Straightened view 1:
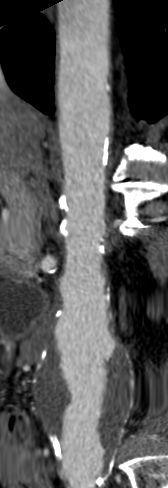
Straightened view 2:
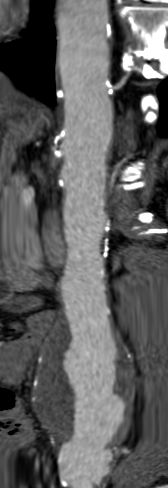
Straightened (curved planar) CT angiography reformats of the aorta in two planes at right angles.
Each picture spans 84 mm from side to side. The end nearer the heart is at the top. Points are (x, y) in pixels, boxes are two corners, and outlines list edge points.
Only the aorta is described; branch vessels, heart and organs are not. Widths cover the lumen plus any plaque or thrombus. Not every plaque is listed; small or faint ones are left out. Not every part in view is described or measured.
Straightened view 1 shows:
Aorta from the descending thoracic part to the abdominal part outline (63, 0) (108, 0) (108, 133) (113, 141) (102, 159) (108, 161) (103, 169) (105, 229) (99, 263) (104, 266) (106, 282) (56, 281) (65, 273) (68, 253) (60, 230) (66, 212) (58, 199) (64, 192) (66, 172) (56, 105) (61, 56) (57, 5): not aneurysmal, dissected or narrowed, greatest width here about 26 mm. Wall calcification: (62, 200); (62, 226); (101, 249); (105, 157); (105, 161).
Abdominal aorta outline (95, 281) (109, 285) (111, 326) (131, 357) (132, 410) (104, 486) (65, 487) (34, 406) (32, 381) (60, 317) (57, 283): aneurysmal dilatation, up to about 48 mm wide on this picture. Contrast-filled lumen: outline (95, 281) (103, 283) (107, 330) (114, 340) (102, 365) (104, 389) (95, 429) (103, 449) (102, 466) (90, 487) (72, 487) (62, 466) (66, 453) (60, 443) (72, 395) (60, 366) (55, 328) (64, 313) (60, 284), about 220 HU. Non-calcified plaque or thrombus: (52, 395); (58, 296); (116, 399). Wall calcification: (44, 354); (57, 449); (59, 313); (99, 481).
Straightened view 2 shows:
Aorta from the descending thoracic part to the abdominal part outline (59, 0) (105, 0) (111, 28) (106, 78) (113, 89) (113, 147) (104, 161) (102, 209) (110, 221) (103, 232) (104, 291) (64, 275) (67, 191) (59, 182) (64, 163) (53, 142) (61, 133) (55, 130) (57, 85) (63, 83): no aneurysm, dissection or stenosis, greatest width here about 26 mm. Non-calcified plaque or thrombus: (61, 117); (107, 155). Wall calcification: (62, 133); (105, 254); (110, 91).
Abdominal aorta outline (64, 276) (104, 289) (109, 325) (133, 367) (133, 404) (105, 487) (63, 485) (57, 449) (31, 404) (35, 366) (60, 315) (57, 294): aneurysm, greatest width here about 48 mm. Contrast-filled lumen: (95, 423). Non-calcified plaque or thrombus: (55, 401); (122, 377). Wall calcification: (64, 483).
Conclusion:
Aneurysm of the abdominal aorta. Calcified plaque and non-calcified plaque or thrombus.